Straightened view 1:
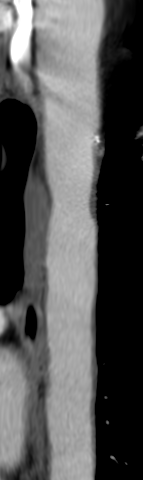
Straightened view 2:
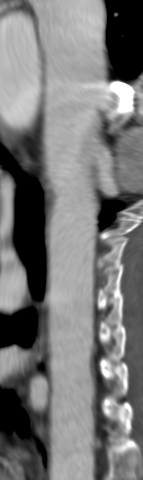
CT angiogram: the aorta straightened along its center line, two perpendicular views.
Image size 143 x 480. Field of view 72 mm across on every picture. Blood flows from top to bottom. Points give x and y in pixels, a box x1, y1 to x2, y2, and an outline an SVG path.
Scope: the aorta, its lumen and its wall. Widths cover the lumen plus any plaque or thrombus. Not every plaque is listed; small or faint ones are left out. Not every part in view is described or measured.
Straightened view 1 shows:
Aorta from the ascending part to the descending thoracic part: x1=35 y1=0 x2=105 y2=479
- finding: single lumen, without aneurysm or stenosis
- size: up to about 32 mm wide on this picture
- non-calcified plaque or thrombus: outline M91 399L94 401V432L91 431L89 417Z; outline M92 354L97 361L94 392L91 391L90 373Z; outline M99 118L102 120L100 126L104 133L105 148L98 165L100 169L93 199L97 218L93 220L88 203L90 184L94 174L93 150L95 146L101 144L96 133Z
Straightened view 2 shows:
Aorta from the ascending part to the descending thoracic part: x1=30 y1=0 x2=121 y2=479
- finding: not aneurysmal, dissected or narrowed
- size: greatest width here about 32 mm
- non-calcified plaque or thrombus: (x=49, y=432); (x=93, y=371)
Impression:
No aneurysm, dissection or stenosis here. Non-calcified plaque or thrombus.